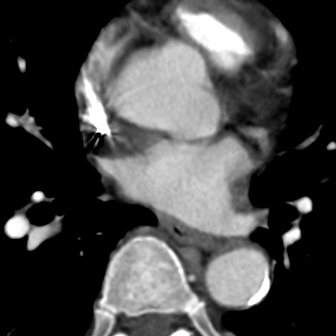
Transverse CT angiogram image through the chest.
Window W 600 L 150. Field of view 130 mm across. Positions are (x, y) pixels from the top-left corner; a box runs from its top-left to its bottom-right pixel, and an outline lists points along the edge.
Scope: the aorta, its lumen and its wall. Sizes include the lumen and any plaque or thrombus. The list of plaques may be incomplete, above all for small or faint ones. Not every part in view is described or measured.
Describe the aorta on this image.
[{"segment": "proximal ascending aorta", "location": "(110, 52)-(219, 137)", "finding": "single lumen, without dissection or stenosis; this cut does not show the true width", "size": "short axis about 33 mm (oblique cut)", "contrast-filled lumen": "near 300 HU"},
{"segment": "descending thoracic aorta", "location": "(207, 249)-(269, 304)", "finding": "no aneurysm, dissection or stenosis", "size": "25 x 22 mm", "calcified plaque": "(255, 299), on the left posterior side"}]